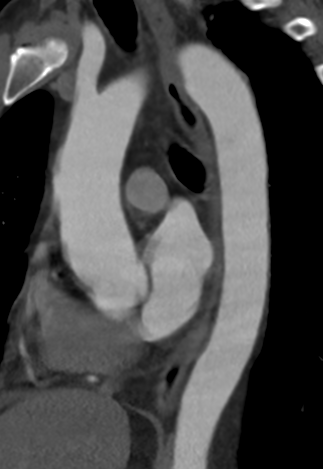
Oblique sagittal (candy-cane) CT angiography reformat of the thoracic aorta.
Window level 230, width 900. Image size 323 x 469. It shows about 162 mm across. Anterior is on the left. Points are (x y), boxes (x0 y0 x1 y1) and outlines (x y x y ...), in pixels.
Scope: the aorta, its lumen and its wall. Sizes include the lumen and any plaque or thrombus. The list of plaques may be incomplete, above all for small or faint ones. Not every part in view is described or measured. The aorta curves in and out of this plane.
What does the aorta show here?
Ascending aorta (54 76 142 268): single lumen, without dissection or stenosis; this cut does not show the true width, up to about 32 mm wide on this picture.
Aorta from the arch to the descending thoracic part outline (191 45 217 53 241 78 250 96 259 125 265 165 266 280 255 337 214 423 206 449 205 467 173 468 182 397 214 332 225 278 217 143 209 118 185 87 181 63 178 62 181 52): not aneurysmal, dissected or narrowed, up to about 25 mm wide on this picture.